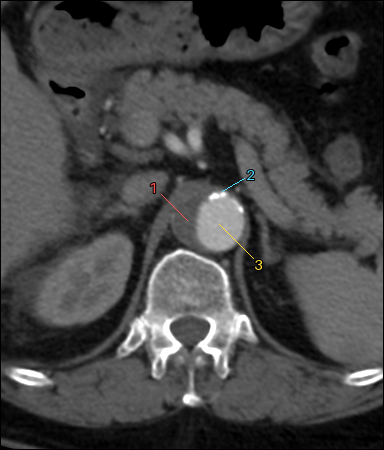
Transverse CT angiogram image through the aorta.
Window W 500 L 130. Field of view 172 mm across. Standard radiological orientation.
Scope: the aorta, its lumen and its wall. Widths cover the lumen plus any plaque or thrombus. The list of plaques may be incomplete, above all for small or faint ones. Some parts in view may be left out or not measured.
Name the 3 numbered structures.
1. Non-calcified wall material in the aorta.
2. Calcified plaque in the aorta.
3. True lumen of the aorta.
Dissection of the aorta. Aortic wall calcification.